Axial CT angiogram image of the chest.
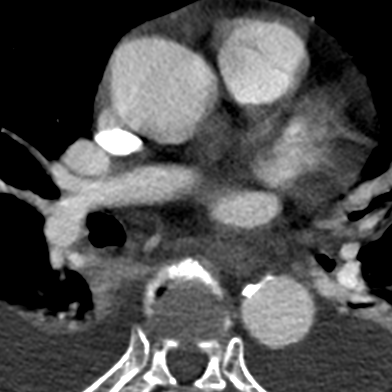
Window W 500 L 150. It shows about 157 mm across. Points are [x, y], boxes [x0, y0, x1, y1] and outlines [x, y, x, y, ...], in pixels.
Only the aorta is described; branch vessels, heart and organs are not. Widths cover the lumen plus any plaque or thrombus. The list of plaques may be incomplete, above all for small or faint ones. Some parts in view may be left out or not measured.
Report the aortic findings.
Proximal ascending aorta [106, 37, 215, 137]: borderline in width, below aneurysm size; no dissection or stenosis, about 39 mm wide, cut at a slant. Contrast-filled lumen: near 240 HU.
Descending thoracic aorta [237, 274, 313, 348]: mild dilatation, measuring 32 by 29 mm. Non-calcified plaque or thrombus: [260, 279], on the right anterior side, near 70 HU. Wall calcification: [251, 288], on the right anterior side.